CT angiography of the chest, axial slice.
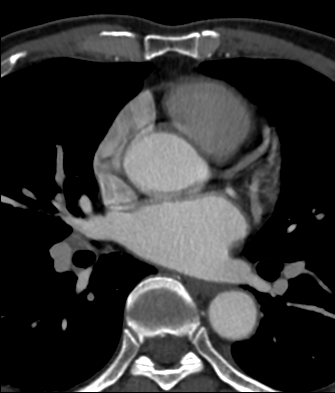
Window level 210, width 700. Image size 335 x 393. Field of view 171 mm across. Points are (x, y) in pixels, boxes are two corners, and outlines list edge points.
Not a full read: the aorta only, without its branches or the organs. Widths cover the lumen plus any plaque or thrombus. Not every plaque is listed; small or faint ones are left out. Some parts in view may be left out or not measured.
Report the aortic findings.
[{"segment": "proximal ascending aorta", "location": "(123, 127)-(207, 198)", "finding": "single lumen, without dissection or stenosis; this cut does not show the true width", "size": "about 33 mm wide, cut at a slant"},
{"segment": "descending aorta", "location": "(210, 292)-(258, 337)", "finding": "no aneurysm, dissection or stenosis", "size": "diameter about 25 mm"}]